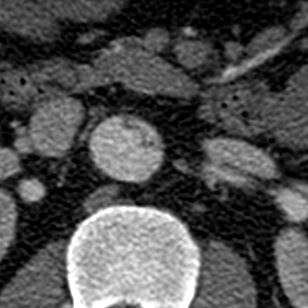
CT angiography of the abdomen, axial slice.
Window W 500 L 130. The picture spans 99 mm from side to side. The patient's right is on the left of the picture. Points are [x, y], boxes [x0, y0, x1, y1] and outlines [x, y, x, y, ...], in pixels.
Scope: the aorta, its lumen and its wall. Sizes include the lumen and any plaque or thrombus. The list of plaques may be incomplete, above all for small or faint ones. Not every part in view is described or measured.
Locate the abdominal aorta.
[92, 118, 160, 179].
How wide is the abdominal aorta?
23 x 20 mm.
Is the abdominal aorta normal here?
Dissected, with a true and a false lumen.
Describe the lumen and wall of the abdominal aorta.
True lumen: [151, 134], on the left anterior side. False lumen: [128, 157], about 190 HU.